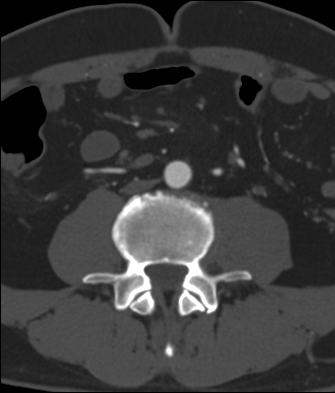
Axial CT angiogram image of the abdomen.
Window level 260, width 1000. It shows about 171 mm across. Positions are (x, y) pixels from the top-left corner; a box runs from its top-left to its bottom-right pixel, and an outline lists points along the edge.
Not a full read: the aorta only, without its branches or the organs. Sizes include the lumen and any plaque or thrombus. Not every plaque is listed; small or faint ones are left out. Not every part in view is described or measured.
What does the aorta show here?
Abdominal aorta: (164, 159)-(193, 188)
- finding: single lumen, without aneurysm or stenosis
- size: diameter about 16 mm
- contrast-filled lumen: outline (174, 161) (181, 161) (190, 169) (189, 180) (177, 188) (173, 188) (165, 180) (165, 169), about 400 HU